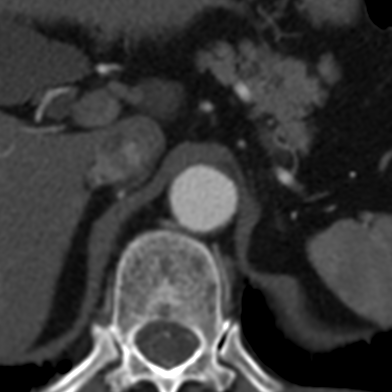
Axial CT angiography image of the aorta.
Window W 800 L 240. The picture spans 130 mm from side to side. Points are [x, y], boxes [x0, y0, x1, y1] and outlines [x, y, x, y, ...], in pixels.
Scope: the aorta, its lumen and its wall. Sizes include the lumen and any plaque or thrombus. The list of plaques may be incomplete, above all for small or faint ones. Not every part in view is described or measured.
FINDINGS
Aorta [172, 167, 233, 229]: no aneurysm, dissection or stenosis, 21 x 20 mm. Contrast-filled lumen: near 350 HU.
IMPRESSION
No aneurysm, dissection or stenosis here.